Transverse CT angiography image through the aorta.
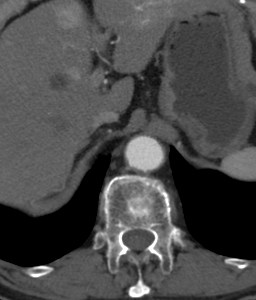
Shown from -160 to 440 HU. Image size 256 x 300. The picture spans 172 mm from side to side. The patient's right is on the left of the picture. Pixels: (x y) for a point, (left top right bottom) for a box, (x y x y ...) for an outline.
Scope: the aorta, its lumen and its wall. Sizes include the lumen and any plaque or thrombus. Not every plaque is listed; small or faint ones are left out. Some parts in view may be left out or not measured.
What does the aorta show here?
[{"segment": "aorta", "location": "(124 133 164 173)", "finding": "single lumen, without aneurysm or stenosis", "size": "diameter about 27 mm", "patent lumen": "outline (140 136 149 137 155 140 160 146 163 156 156 167 145 171 137 168 135 165 133 167 132 162 128 160 126 156 128 144 133 139), about 280 HU"}]